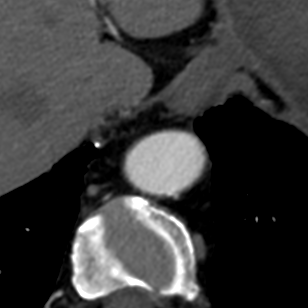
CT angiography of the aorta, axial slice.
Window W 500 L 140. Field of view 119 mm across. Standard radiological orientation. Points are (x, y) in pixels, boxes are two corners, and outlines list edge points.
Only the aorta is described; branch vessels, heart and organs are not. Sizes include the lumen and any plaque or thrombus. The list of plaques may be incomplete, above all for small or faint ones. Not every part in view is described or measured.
Findings:
Aorta outline (162, 131) (191, 134) (204, 149) (204, 164) (199, 176) (180, 191) (149, 194) (130, 182) (125, 171) (125, 159) (139, 141): not aneurysmal, dissected or narrowed, about 24 mm wide, cut at a slant. Contrast-filled lumen: about 250 HU.
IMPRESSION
No aneurysm, dissection or stenosis here.